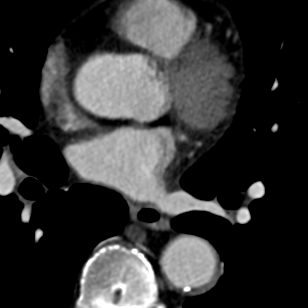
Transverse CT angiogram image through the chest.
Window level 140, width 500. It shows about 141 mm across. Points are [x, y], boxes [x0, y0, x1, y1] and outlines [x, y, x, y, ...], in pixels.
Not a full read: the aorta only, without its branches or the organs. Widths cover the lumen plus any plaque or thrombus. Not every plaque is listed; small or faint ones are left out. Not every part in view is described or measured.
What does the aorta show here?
[{"segment": "proximal ascending aorta", "location": "[76, 54, 166, 120]", "finding": "no aneurysm, dissection or stenosis", "size": "about 31 mm wide, cut at a slant"},
{"segment": "descending thoracic aorta", "location": "[163, 237, 219, 291]", "finding": "single lumen, without aneurysm or stenosis", "size": "measuring 27 by 24 mm", "lumen": "about 230 HU", "non-calcified wall material": "[205, 287], on the left posterior side", "calcified plaque": "[187, 289], along the posterior wall"}]